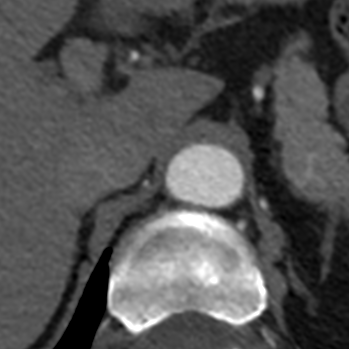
CT angiogram of the aorta, axial slice.
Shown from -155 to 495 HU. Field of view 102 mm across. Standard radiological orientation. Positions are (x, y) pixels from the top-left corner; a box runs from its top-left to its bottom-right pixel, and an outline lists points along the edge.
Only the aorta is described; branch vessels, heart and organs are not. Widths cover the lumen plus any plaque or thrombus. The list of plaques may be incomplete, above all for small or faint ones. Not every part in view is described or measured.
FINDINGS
Aorta outline (194, 145) (219, 147) (236, 159) (241, 166) (241, 189) (234, 199) (220, 206) (208, 206) (180, 199) (170, 191) (168, 166): normal, measuring 22 by 18 mm.
Conclusion:
Normal aorta here.